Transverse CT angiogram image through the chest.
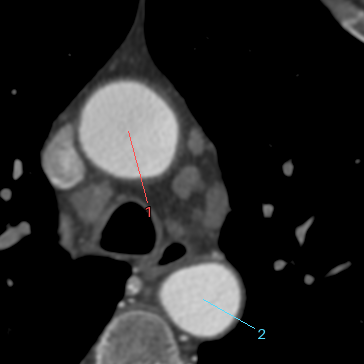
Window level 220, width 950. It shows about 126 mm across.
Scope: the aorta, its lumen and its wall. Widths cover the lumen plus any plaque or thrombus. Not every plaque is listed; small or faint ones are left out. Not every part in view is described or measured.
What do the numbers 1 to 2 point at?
1. Lumen of the ascending aorta.
2. Lumen of the descending aorta.
No aneurysm, dissection or stenosis here.